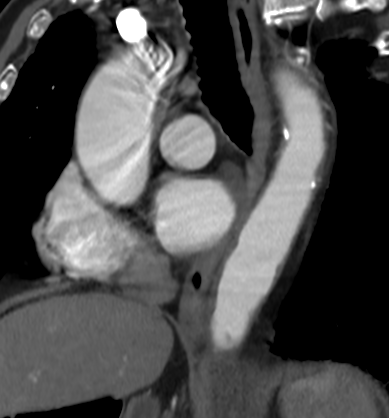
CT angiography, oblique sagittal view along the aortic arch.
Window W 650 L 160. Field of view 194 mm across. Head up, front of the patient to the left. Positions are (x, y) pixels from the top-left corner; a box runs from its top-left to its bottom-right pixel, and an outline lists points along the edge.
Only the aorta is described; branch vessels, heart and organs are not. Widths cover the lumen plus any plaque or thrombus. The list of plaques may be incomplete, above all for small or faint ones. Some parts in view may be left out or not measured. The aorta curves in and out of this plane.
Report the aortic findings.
Aorta from the ascending part to the arch outline (135, 39) (168, 44) (169, 49) (180, 50) (185, 57) (183, 68) (160, 89) (161, 101) (154, 113) (153, 146) (74, 146) (72, 130) (80, 108) (76, 97) (80, 96) (85, 82) (98, 67): mild dilatation in the arch, greatest width here about 38 mm. Non-calcified wall material: (147, 43); (158, 46); outline (172, 49) (178, 50) (179, 63) (170, 70) (173, 62).
Descending aorta outline (262, 57) (284, 57) (303, 72) (327, 117) (327, 153) (307, 218) (266, 300) (231, 358) (215, 358) (208, 342) (209, 292) (271, 175) (281, 138) (282, 113) (269, 88) (269, 60): single lumen, without dissection or stenosis; this cut does not show the true width, greatest width here about 27 mm. Patent lumen: outline (283, 75) (289, 75) (304, 89) (309, 89) (317, 100) (323, 151) (313, 172) (310, 197) (287, 251) (274, 270) (269, 288) (248, 315) (240, 339) (222, 347) (215, 343) (212, 329) (220, 280) (243, 227) (275, 175) (290, 138) (280, 89). Non-calcified wall material: outline (218, 272) (221, 276) (217, 288) (213, 322) (210, 323) (208, 320) (210, 307) (207, 304) (209, 292); outline (209, 328) (213, 330) (214, 343) (222, 349) (228, 345) (231, 346) (234, 342) (238, 343) (237, 347) (231, 350) (230, 358) (215, 357) (215, 349) (211, 348) (208, 342); outline (271, 57) (283, 57) (287, 64) (294, 64) (315, 90) (305, 88) (289, 73) (282, 73) (279, 89) (284, 114) (277, 110) (269, 88) (273, 85) (273, 75) (267, 66). Calcified plaque: (286, 134); (312, 184).